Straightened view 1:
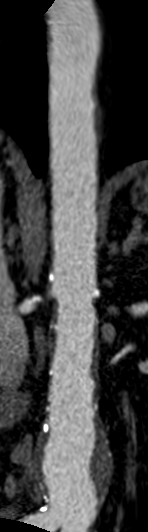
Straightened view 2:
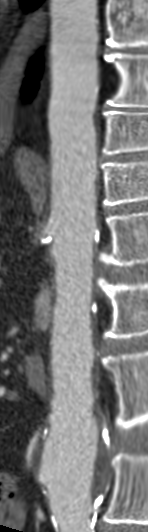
CT angiogram: the aorta straightened along its center line, two perpendicular views.
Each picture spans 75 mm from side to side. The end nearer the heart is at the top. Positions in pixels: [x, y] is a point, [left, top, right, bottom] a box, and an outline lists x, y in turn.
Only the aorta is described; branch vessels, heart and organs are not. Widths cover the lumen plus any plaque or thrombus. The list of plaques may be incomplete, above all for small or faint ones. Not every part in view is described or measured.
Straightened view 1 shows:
Aorta from the descending thoracic part to the abdominal part: [45, 0, 104, 388]
- finding: single lumen, without aneurysm or stenosis
- size: greatest width here about 28 mm
- non-calcified plaque or thrombus: outline [96, 332, 98, 333, 96, 340, 98, 343, 97, 373, 99, 380, 94, 382, 90, 376, 90, 365, 95, 341, 92, 334]; outline [93, 85, 97, 86, 96, 93, 99, 95, 98, 99, 101, 102, 99, 107, 102, 111, 100, 120, 102, 140, 98, 148, 95, 147, 96, 135, 93, 128, 94, 102, 91, 91]; outline [99, 23, 103, 25, 102, 44, 104, 49, 101, 53, 102, 58, 98, 61, 100, 64, 99, 74, 96, 77, 98, 80, 94, 81, 95, 62, 99, 49, 97, 28]
- calcified plaque: [51, 277]
Abdominal aorta: [20, 369, 113, 531]
- finding: aneurysmal
- size: greatest width here about 38 mm
- contrast-filled lumen: outline [53, 377, 92, 390, 90, 403, 94, 410, 92, 423, 95, 432, 88, 475, 96, 504, 94, 518, 86, 531, 61, 531, 60, 526, 50, 531, 24, 521, 30, 515, 45, 512, 50, 506, 43, 461, 51, 435, 51, 413, 47, 408, 51, 405], about 280 HU
- non-calcified plaque or thrombus: [37, 464]; [95, 392]; [100, 466]
- calcified plaque: [43, 509]; [45, 427]
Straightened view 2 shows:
Aorta from the descending thoracic part to the abdominal part: [46, 0, 102, 386]
- finding: single lumen, without aneurysm or stenosis
- size: greatest width here about 25 mm
- non-calcified plaque or thrombus: [94, 329]; [96, 123]
- calcified plaque: [48, 239]; [94, 308]; [97, 237]
Abdominal aorta: [29, 377, 113, 531]
- finding: aneurysmal
- size: greatest width here about 39 mm
- contrast-filled lumen: [69, 456]
- non-calcified plaque or thrombus: [37, 460]; [102, 468]
- calcified plaque: [55, 524]; [98, 501]; [105, 434]
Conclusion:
Aneurysm of the abdominal aorta. Calcified and non-calcified wall material.